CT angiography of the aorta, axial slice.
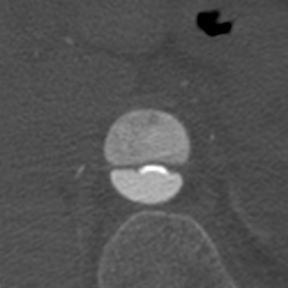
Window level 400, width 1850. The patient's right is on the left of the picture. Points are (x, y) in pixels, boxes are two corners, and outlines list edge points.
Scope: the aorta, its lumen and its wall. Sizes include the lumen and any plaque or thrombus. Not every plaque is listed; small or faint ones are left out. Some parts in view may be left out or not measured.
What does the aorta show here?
Aorta (104, 108)-(190, 204): dissection, with two lumens. True lumen: (150, 189), along the posterior wall, about 720 HU. False lumen: outline (137, 108) (169, 113) (183, 124) (190, 145) (185, 162) (162, 160) (141, 165) (112, 165) (106, 159) (104, 143) (111, 125) (121, 115), along the anterior wall, near 470 HU. Wall calcification: (151, 168), along the posterior wall.